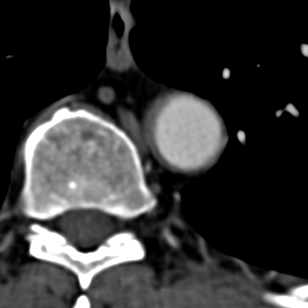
CT angiography of the chest, axial slice.
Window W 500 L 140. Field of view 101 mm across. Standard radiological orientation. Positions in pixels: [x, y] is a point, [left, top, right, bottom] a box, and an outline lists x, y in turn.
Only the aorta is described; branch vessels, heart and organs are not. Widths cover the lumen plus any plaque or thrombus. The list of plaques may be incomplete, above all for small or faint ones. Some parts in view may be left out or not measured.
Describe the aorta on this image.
Descending thoracic aorta [149, 96, 220, 169]: not aneurysmal, dissected or narrowed, diameter about 24 mm.